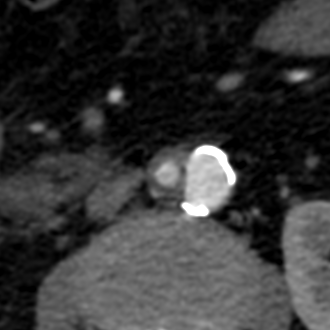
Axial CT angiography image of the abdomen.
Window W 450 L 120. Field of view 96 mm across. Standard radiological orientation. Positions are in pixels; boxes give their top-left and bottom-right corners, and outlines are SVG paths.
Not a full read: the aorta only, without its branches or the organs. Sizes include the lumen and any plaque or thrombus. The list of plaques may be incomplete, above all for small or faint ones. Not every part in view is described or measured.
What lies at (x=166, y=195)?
Non-calcified plaque or thrombus in the abdominal aorta.
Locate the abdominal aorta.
Outline M194 145L217 147L229 159L234 173V187L206 215H191L162 204L150 185L152 164L162 152Z.
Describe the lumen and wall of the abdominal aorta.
True lumen: outline M205 157L216 160V172L229 187L215 208L208 199L191 200L184 196L187 161Z, on the left side, near 230 HU. False lumen: outline M167 161H174L179 171L172 185L155 176L157 168Z, on the right side, near 190 HU. Non-calcified plaque or thrombus: (x=166, y=195), along the right wall, about 40 HU. Calcified plaque: (x=202, y=211), along the posterior wall; (x=211, y=150), along the left anterior wall.
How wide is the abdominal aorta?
Measuring 25 by 20 mm.
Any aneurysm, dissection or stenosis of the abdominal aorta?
Dissected, with a true and a false lumen.